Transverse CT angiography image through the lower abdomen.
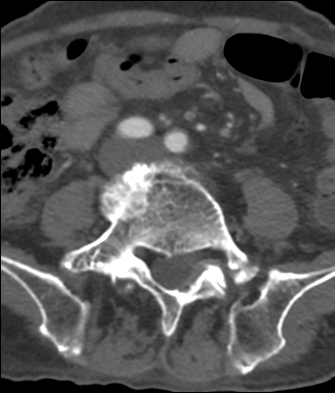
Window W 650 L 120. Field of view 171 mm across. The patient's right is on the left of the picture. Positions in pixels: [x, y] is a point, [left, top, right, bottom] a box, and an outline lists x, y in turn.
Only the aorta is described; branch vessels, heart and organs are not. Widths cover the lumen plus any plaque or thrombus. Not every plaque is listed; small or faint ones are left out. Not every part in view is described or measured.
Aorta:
Left iliac artery [171, 138]: no dissection or stenosis seen.
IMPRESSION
No dissection or stenosis here.